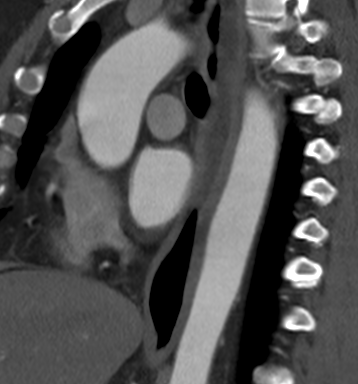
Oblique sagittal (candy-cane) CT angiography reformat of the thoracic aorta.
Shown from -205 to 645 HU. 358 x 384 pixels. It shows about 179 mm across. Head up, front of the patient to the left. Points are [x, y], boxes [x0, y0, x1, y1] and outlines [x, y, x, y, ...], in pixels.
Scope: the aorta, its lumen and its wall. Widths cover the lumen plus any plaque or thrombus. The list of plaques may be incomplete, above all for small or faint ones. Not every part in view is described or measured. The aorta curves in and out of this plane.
FINDINGS
Aorta from the ascending part to the arch outline [158, 19, 159, 21, 162, 19, 166, 27, 179, 36, 185, 43, 185, 47, 181, 57, 148, 93, 128, 156, 118, 165, 101, 165, 87, 149, 79, 125, 78, 108, 81, 93, 92, 69, 109, 48, 129, 33, 138, 31, 142, 26]: no aneurysm, dissection or stenosis, up to about 31 mm wide on this picture.
Aorta from the descending thoracic part to the diaphragm outline [257, 94, 273, 121, 275, 145, 266, 191, 244, 259, 239, 284, 216, 338, 205, 383, 170, 383, 177, 351, 189, 319, 207, 254, 212, 220, 231, 174, 244, 124, 246, 105, 249, 96, 251, 98]: normal, greatest width here about 21 mm.
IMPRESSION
No aneurysm, dissection or stenosis here.